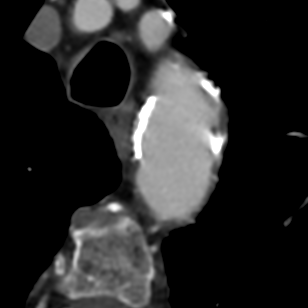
CT angiography of the upper chest, axial slice.
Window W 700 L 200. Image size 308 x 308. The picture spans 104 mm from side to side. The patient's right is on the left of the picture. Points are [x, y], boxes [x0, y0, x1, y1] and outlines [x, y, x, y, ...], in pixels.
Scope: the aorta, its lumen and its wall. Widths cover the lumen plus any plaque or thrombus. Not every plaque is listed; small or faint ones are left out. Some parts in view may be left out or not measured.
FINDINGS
Aortic arch [133, 56, 226, 221]: single lumen, without aneurysm or stenosis, cut lengthwise, about 31 mm wide. Non-calcified plaque or thrombus: [220, 122]. Calcified plaque: [142, 124]; [206, 85]; [217, 145].
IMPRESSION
No aneurysm, dissection or stenosis here. Atherosclerosis, with calcified plaque and non-calcified plaque or thrombus.